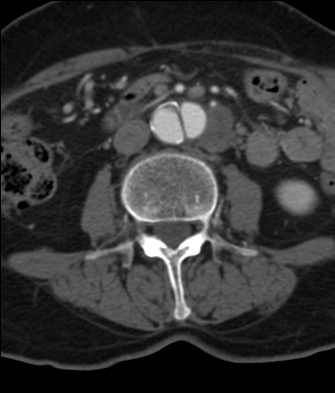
Transverse CT angiography image through the abdomen.
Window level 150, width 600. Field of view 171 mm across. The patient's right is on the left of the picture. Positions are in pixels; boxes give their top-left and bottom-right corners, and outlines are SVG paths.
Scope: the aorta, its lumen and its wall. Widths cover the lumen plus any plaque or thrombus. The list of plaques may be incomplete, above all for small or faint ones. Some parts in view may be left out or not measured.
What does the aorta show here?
Abdominal aorta x1=151 y1=101 x2=205 y2=143: dissection, with two lumens, 29 x 22 mm. True lumen: outline M185 102L195 103L205 113V126L193 138L186 136L183 126L181 106Z, on the left side. False lumen: outline M162 107L164 109L170 107L177 114L178 137L173 140V143L165 142L156 134L157 127L153 115Z, on the right side, about 280 HU.